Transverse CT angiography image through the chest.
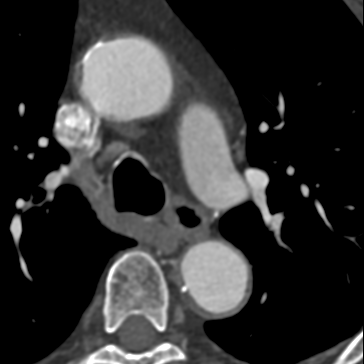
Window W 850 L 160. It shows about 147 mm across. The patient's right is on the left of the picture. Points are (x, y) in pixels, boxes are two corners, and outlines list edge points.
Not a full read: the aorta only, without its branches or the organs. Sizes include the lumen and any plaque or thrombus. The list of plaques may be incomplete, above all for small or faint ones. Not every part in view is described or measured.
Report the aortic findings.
Ascending aorta outline (98, 33) (105, 33) (111, 38) (138, 36) (149, 41) (163, 55) (172, 77) (172, 90) (167, 103) (158, 112) (127, 120) (112, 117) (95, 119) (91, 115) (81, 93) (81, 53): slightly wide (borderline), with no dissection or stenosis, about 37 mm across. Lumen: about 350 HU. Calcified plaque: (87, 56), along the right anterior wall.
Descending aorta outline (205, 241) (218, 241) (235, 251) (252, 275) (252, 288) (245, 303) (226, 317) (206, 317) (196, 312) (176, 283) (179, 262) (193, 246): no aneurysm, dissection or stenosis, diameter about 30 mm. Lumen: about 340 HU. Non-calcified wall material: (179, 277), on the right side; (195, 305), on the posterior side. Calcified plaque: (184, 288), on the right side.